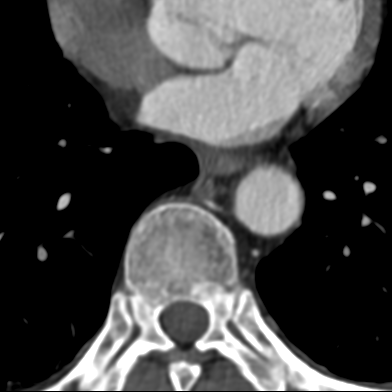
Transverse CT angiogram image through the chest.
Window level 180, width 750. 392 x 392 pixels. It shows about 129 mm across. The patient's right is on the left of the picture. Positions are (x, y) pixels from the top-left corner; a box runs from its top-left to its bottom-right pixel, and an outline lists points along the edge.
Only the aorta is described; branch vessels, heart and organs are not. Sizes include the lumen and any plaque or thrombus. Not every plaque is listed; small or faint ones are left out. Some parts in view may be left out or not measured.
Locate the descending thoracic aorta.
(236, 170)-(298, 232).
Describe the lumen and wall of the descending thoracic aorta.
Patent lumen: near 320 HU.
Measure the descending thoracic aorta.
About 21 mm across.
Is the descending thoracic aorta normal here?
Single lumen, without aneurysm or stenosis.